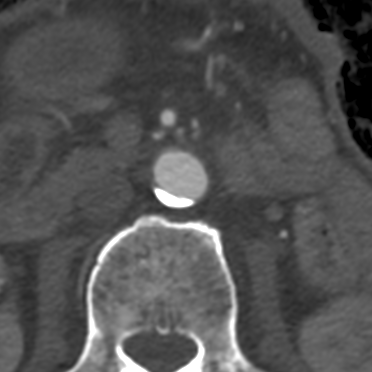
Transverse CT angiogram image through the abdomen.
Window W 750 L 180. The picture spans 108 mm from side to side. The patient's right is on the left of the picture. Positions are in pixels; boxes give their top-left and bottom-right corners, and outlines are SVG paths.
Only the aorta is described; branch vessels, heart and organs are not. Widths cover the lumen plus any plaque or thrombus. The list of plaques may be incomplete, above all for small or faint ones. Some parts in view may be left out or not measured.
FINDINGS
Abdominal aorta x1=145 y1=144 x2=211 y2=210: not aneurysmal, dissected or narrowed, 20 x 19 mm. Contrast-filled lumen: outline M169 148L187 151L204 168L206 189L198 201L156 187L154 163Z, near 290 HU. Non-calcified plaque or thrombus: (x=149, y=179), on the right side. Calcified plaque: (x=163, y=196), along the posterior wall.
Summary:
No aneurysm, dissection or stenosis here. Atherosclerosis, with calcified and non-calcified wall material.